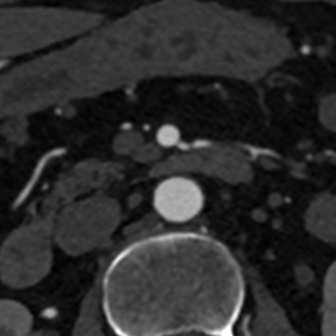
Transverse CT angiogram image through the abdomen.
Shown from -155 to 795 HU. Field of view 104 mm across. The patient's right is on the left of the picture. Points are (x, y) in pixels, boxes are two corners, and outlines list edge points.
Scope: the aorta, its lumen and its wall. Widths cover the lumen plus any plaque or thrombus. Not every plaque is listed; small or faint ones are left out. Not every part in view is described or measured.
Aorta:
Abdominal aorta (156, 180)-(200, 220): no aneurysm, dissection or stenosis, about 14 mm across.
Summary:
No aneurysm, dissection or stenosis here.